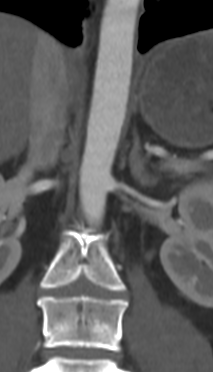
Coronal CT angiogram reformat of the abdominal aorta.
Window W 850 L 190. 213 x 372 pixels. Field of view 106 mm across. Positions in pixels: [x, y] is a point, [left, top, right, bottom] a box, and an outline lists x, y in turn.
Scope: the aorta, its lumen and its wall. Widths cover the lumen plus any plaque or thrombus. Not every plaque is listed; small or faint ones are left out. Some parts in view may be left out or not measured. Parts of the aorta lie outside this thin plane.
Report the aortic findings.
Aorta from the descending thoracic part to the abdominal part outline [107, 0, 139, 0, 133, 18, 132, 61, 124, 103, 125, 116, 121, 121, 119, 141, 109, 172, 113, 187, 105, 195, 100, 222, 97, 225, 91, 225, 81, 205, 80, 168, 88, 135, 100, 48, 101, 23]: no aneurysm, dissection or stenosis, greatest width here about 18 mm.